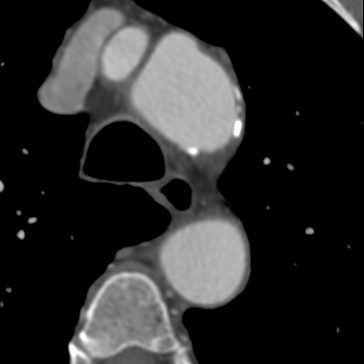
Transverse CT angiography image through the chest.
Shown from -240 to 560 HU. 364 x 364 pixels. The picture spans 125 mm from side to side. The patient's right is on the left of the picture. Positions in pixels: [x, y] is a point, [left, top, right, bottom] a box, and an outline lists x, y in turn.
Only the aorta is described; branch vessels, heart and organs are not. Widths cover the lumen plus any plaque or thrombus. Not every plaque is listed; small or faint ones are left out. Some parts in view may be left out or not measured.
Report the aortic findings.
Ascending aorta [132, 33, 242, 153]: no aneurysm, dissection or stenosis, short axis about 30 mm (oblique cut). Wall calcification: [193, 151], along the posterior wall; [237, 128], on the left posterior side.
Descending thoracic aorta [163, 222, 244, 303]: single lumen, without aneurysm or stenosis, measuring 29 by 28 mm. Contrast-filled lumen: about 300 HU.